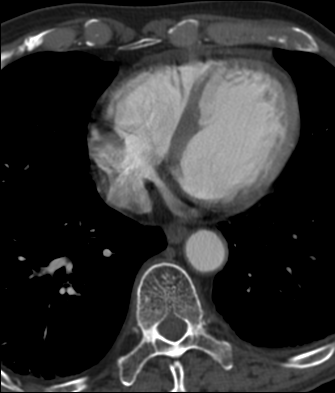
Axial CT angiography image of the chest.
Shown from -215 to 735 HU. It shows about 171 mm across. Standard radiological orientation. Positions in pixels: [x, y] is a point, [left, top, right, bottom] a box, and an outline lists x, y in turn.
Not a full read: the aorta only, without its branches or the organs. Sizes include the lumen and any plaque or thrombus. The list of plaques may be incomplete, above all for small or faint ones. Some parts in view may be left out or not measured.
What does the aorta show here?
Descending thoracic aorta [183, 229, 228, 274]: no aneurysm, dissection or stenosis, diameter about 24 mm. Contrast-filled lumen: outline [199, 231, 213, 232, 223, 245, 223, 260, 213, 270, 197, 269, 187, 255, 186, 242]. Non-calcified wall material: [224, 242], on the left anterior side.